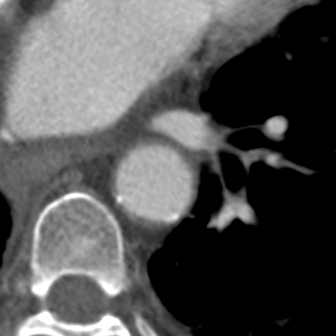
CT angiography of the chest, axial slice.
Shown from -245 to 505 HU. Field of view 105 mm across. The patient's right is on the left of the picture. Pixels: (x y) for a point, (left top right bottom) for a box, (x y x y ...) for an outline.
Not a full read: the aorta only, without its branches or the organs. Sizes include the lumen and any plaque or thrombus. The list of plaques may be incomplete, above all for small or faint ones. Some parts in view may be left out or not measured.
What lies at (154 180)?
Contrast-filled lumen of the descending thoracic aorta.
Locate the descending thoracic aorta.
(112 139 190 226).
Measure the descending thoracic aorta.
Measuring 28 by 25 mm.
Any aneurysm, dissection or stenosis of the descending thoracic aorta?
No aneurysm, dissection or stenosis.
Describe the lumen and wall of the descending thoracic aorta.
Contrast-filled lumen: outline (157 146 174 151 180 159 190 175 190 193 183 207 169 208 162 219 151 219 132 213 125 206 127 197 116 186 116 180 121 164 136 149). Calcified plaque: (119 198), along the right posterior wall.